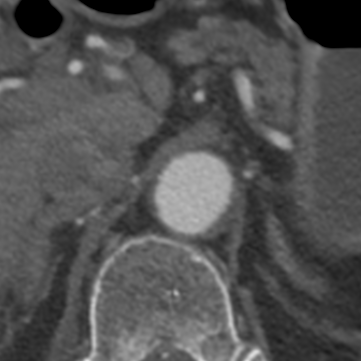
Axial CT angiography image of the aorta.
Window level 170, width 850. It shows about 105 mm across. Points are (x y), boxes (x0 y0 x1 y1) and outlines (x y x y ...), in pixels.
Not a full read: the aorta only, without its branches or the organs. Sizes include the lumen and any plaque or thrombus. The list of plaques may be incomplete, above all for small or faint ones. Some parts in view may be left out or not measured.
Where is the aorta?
(148 155 233 239).
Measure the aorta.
Measuring 25 by 24 mm.
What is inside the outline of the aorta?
Lumen: about 320 HU. Non-calcified plaque or thrombus: outline (229 201 233 202 230 216 214 234 202 239 186 237 187 233 200 233 209 226), on the left posterior side, about 70 HU.
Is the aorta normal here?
Not aneurysmal, dissected or narrowed.